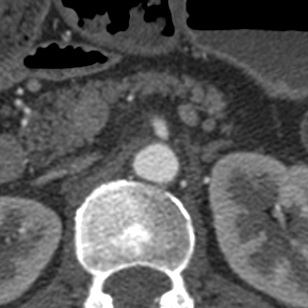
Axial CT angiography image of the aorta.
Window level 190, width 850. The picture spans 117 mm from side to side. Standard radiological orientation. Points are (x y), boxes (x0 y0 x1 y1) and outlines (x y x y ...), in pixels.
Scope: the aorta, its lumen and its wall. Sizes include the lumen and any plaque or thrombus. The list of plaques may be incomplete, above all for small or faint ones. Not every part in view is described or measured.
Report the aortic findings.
Aorta: (135 146 176 182)
- finding: single lumen, without aneurysm or stenosis
- size: 16 x 14 mm